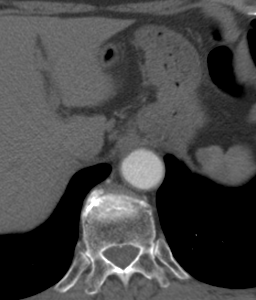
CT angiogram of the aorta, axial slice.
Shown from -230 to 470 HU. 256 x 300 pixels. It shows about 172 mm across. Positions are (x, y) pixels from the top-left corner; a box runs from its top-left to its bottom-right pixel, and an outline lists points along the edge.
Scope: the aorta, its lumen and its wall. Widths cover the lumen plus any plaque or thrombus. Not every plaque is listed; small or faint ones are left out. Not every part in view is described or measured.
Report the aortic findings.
[{"segment": "aorta", "location": "(119, 146)-(163, 189)", "finding": "single lumen, without aneurysm or stenosis", "size": "about 29 mm across", "patent lumen": "outline (139, 150) (144, 150) (153, 154) (161, 165) (161, 175) (159, 179) (147, 188) (141, 188) (132, 184) (126, 179) (122, 170) (125, 159) (133, 152), near 270 HU", "non-calcified plaque or thrombus": "(148, 149), on the anterior side, about 70 HU"}]